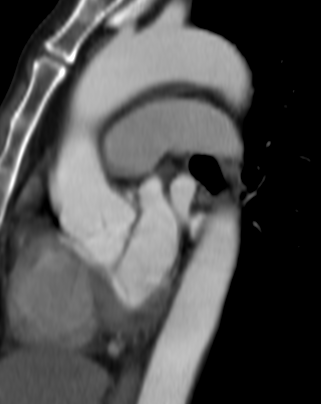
Oblique sagittal (candy-cane) CT angiography reformat of the thoracic aorta.
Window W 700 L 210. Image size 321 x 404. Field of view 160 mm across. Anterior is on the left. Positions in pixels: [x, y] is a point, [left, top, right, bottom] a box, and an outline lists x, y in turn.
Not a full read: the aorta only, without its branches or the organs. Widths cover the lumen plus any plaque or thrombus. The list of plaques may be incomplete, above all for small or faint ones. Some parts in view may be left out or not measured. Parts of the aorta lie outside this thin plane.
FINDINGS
Aorta from the ascending part to the arch outline [156, 22, 226, 42, 242, 65, 245, 88, 235, 98, 214, 83, 165, 78, 93, 121, 92, 146, 104, 182, 130, 203, 134, 218, 128, 231, 67, 231, 52, 184, 75, 125, 78, 85, 119, 34, 141, 34]: no dissection or stenosis seen; the true width is hard to judge on this cut, only partly in this plane.
Aorta from the descending thoracic part to the diaphragm outline [220, 215, 233, 218, 233, 257, 213, 326, 193, 369, 183, 403, 139, 403, 156, 347, 173, 311, 184, 277, 195, 260, 211, 223]: no aneurysm, dissection or stenosis, greatest width here about 21 mm.
Summary:
No dissection or stenosis here.